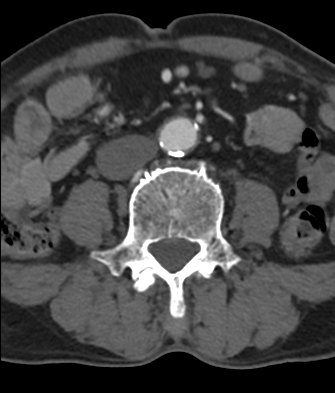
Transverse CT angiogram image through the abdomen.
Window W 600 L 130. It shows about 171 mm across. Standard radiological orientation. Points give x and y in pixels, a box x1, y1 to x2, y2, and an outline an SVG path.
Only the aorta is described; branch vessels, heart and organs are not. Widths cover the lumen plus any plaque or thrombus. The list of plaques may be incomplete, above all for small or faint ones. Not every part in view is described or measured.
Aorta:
Abdominal aorta outline M178 119H186L197 126L199 143L182 156H172L160 146L161 132L170 122Z: no aneurysm, dissection or stenosis, measuring 21 by 18 mm. Patent lumen: about 250 HU. Calcified plaque: (x=161, y=144), along the right wall; (x=179, y=154), along the posterior wall; (x=196, y=126), along the left anterior wall.
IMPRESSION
No aneurysm, dissection or stenosis here. Atherosclerosis, with aortic wall calcification.